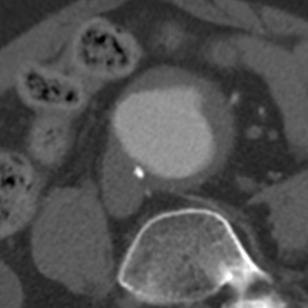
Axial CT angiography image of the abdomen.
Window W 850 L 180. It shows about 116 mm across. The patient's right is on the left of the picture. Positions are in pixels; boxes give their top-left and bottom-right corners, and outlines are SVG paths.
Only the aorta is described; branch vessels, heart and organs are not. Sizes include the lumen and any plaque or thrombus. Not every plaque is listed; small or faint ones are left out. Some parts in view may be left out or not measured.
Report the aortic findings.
Abdominal aorta: x1=113 y1=67 x2=232 y2=188
- finding: aneurysmal dilatation
- size: 47 x 45 mm
- patent lumen: outline M173 87H192L197 91L201 99L198 110L207 120L212 136L211 160L202 169L180 178L159 176L146 169L136 158H130L116 135L113 123L116 108L130 94Z
- non-calcified plaque or thrombus: (x=216, y=110), along the left anterior wall, near 40 HU
- wall calcification: (x=139, y=173), along the right posterior wall